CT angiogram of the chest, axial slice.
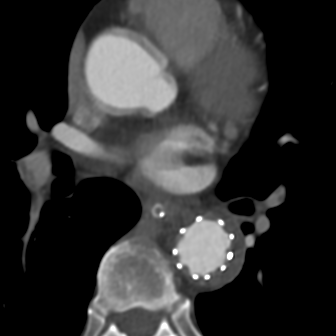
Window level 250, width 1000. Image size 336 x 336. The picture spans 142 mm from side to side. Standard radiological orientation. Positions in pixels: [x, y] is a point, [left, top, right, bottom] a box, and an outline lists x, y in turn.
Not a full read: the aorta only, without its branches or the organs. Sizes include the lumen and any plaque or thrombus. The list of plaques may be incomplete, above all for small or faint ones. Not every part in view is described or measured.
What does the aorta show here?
Proximal ascending aorta outline [112, 28, 127, 29, 145, 36, 167, 57, 168, 72, 176, 83, 175, 98, 168, 106, 109, 112, 88, 91, 84, 73, 88, 49, 100, 34]: borderline in width, below aneurysm size; no dissection or stenosis, diameter about 37 mm.
Descending thoracic aorta outline [203, 213, 216, 213, 228, 218, 240, 230, 245, 243, 245, 258, 240, 271, 229, 282, 216, 287, 203, 287, 190, 282, 179, 271, 174, 258, 174, 242, 179, 229, 190, 218]: dissected, with a true and a false lumen, diameter about 31 mm. True lumen: [201, 248], near 480 HU. False lumen: [235, 265], on the left posterior side, near 50 HU. A stent is in place; its struts show as bright spots around the lumen.
The ascending aorta is spared here and on the rest of the scan: Stanford type B.